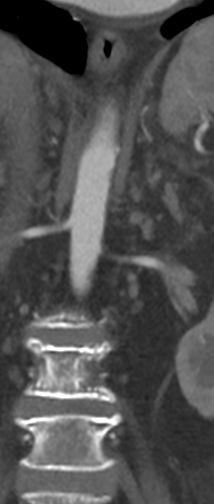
CT angiography of the abdomen, coronal view.
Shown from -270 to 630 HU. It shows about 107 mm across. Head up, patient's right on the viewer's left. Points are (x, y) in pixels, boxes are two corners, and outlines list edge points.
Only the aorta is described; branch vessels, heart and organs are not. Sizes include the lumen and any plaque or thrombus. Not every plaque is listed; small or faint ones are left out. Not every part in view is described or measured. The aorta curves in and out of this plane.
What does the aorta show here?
Abdominal aorta outline (103, 121) (112, 121) (112, 145) (117, 149) (113, 167) (109, 171) (99, 252) (86, 275) (87, 282) (84, 287) (76, 288) (73, 271) (70, 269) (72, 266) (72, 229) (69, 227) (68, 220) (72, 214) (80, 161) (84, 151) (92, 142) (93, 134) (97, 132): not aneurysmal, dissected or narrowed, cut off-center by this plane.